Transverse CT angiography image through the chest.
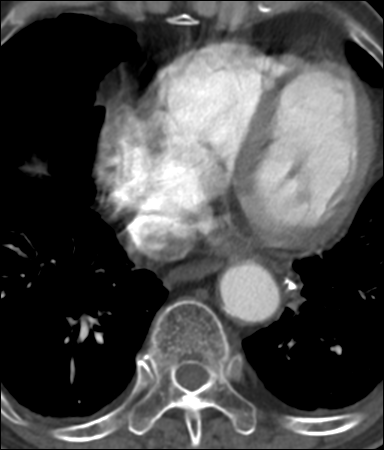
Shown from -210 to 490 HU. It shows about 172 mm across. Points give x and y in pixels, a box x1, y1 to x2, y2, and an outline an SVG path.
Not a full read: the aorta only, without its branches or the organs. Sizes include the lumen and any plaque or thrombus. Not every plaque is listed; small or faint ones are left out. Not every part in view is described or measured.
Findings:
Descending aorta outline M243 266L258 267L270 277L276 289V304L273 310L262 318H243L224 311L222 281L230 270Z: single lumen, without aneurysm or stenosis, diameter about 25 mm. Contrast-filled lumen: about 330 HU.
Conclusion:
No aneurysm, dissection or stenosis here.